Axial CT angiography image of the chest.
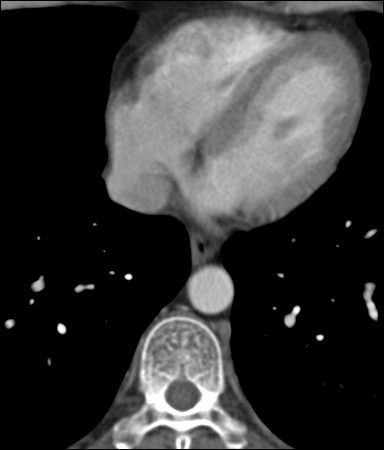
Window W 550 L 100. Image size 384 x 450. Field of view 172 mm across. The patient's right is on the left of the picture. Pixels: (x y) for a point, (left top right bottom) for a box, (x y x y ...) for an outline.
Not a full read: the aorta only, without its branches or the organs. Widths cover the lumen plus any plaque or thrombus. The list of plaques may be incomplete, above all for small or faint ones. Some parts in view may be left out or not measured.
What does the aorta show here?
Descending thoracic aorta: (189 269 231 311)
- finding: normal
- size: measuring 20 by 19 mm